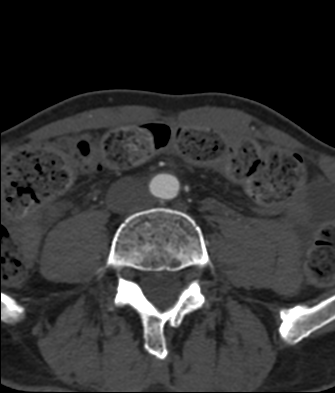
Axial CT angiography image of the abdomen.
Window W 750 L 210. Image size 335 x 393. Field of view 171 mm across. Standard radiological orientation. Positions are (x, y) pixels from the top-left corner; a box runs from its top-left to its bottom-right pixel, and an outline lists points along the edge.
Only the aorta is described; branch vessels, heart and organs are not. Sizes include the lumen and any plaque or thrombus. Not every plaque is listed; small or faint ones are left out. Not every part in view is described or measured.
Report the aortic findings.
Abdominal aorta outline (157, 176) (171, 176) (177, 181) (177, 189) (172, 197) (161, 197) (152, 192) (151, 183): unremarkable, about 11 mm wide, cut at a slant.